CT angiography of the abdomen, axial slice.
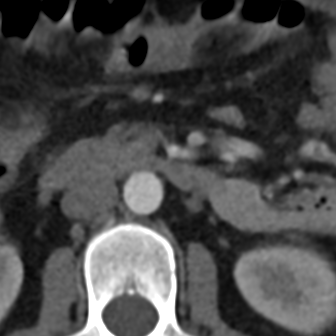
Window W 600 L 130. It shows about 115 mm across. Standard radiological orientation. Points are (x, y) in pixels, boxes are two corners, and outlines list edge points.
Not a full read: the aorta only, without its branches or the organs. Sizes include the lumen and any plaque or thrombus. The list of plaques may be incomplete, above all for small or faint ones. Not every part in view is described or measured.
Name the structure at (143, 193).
Patent lumen of the abdominal aorta.
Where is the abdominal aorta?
Outline (136, 172) (150, 172) (162, 186) (162, 197) (151, 212) (135, 212) (124, 200) (124, 185).
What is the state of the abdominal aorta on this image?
Unremarkable.
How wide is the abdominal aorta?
Measuring 15 by 13 mm.
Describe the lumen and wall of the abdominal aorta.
Patent lumen: about 240 HU.